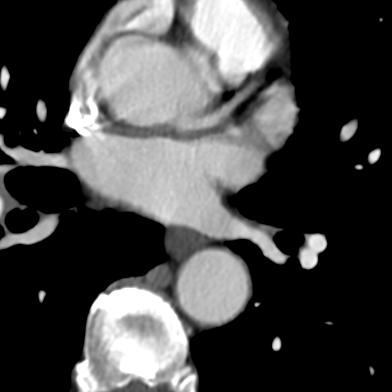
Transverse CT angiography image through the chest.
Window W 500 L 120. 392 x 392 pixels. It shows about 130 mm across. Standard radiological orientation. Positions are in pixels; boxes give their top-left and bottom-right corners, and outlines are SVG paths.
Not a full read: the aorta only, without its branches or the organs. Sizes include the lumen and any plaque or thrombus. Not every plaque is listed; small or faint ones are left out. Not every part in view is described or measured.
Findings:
Proximal ascending aorta x1=97 y1=36 x2=197 y2=124: no aneurysm, dissection or stenosis, measuring 34 by 28 mm.
Descending thoracic aorta x1=178 y1=252 x2=246 y2=321: single lumen, without aneurysm or stenosis, diameter about 23 mm. Patent lumen: about 240 HU.
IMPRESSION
No aneurysm, dissection or stenosis here.